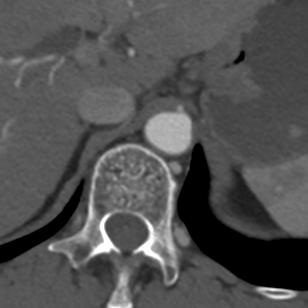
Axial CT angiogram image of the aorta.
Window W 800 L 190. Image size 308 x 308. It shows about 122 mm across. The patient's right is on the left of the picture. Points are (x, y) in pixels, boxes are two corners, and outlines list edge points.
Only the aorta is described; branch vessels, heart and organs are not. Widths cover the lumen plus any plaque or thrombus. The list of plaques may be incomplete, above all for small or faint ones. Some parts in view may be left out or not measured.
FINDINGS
Aorta (146, 114)-(189, 152): no aneurysm, dissection or stenosis, measuring 18 by 15 mm.
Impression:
No aneurysm, dissection or stenosis here.